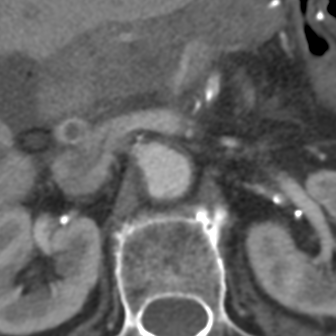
Axial CT angiogram image of the abdomen.
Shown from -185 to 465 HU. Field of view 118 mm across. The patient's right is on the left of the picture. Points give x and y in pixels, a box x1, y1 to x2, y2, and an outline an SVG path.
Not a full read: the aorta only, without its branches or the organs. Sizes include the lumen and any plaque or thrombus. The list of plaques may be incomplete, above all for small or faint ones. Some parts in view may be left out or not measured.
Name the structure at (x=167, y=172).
Contrast-filled lumen of the abdominal aorta.
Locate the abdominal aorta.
x1=138 y1=144 x2=188 y2=197.
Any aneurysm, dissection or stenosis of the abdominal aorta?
No aneurysm, dissection or stenosis.
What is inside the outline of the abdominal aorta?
Contrast-filled lumen: about 250 HU.
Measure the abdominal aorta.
Short axis about 16 mm (oblique cut).